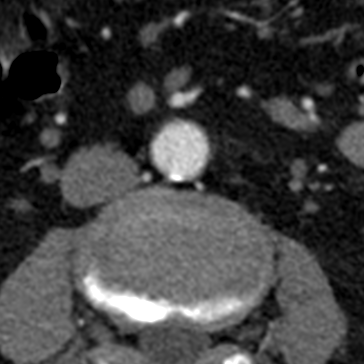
CT angiography of the abdomen, axial slice.
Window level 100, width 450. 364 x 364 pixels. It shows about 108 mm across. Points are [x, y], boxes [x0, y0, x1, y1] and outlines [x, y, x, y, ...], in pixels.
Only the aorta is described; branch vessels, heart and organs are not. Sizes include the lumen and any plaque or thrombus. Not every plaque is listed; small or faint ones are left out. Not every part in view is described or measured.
Findings:
Abdominal aorta [155, 126, 204, 177]: single lumen, without aneurysm or stenosis, about 15 mm across. Calcified plaque: [177, 177], along the posterior wall.
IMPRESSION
No aneurysm, dissection or stenosis here. Atherosclerosis, with aortic wall calcification.